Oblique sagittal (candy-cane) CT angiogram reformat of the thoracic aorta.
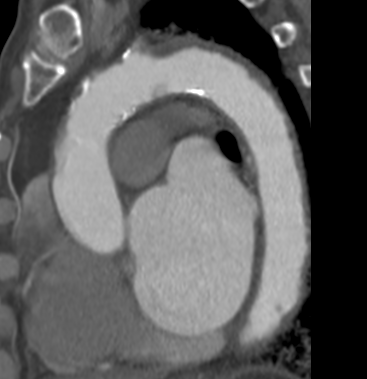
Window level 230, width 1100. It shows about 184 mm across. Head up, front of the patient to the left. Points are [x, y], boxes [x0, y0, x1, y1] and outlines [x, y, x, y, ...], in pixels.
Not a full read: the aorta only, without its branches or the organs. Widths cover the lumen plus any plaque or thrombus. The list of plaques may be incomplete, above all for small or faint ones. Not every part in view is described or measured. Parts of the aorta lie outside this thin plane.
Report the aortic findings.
Aorta from the ascending part to the descending thoracic part [50, 40, 310, 349]: no aneurysm, dissection or stenosis, up to about 30 mm wide on this picture. Non-calcified plaque or thrombus: outline [64, 115, 67, 116, 65, 131, 60, 141, 57, 142, 58, 146, 54, 148, 52, 144, 57, 141, 54, 138, 56, 126]; outline [162, 40, 202, 40, 217, 48, 225, 48, 228, 53, 241, 58, 246, 65, 258, 70, 263, 79, 261, 82, 257, 81, 250, 76, 244, 65, 233, 62, 214, 49, 209, 51, 200, 47, 184, 47, 165, 57, 154, 57, 146, 52, 145, 49, 149, 45, 160, 45]; outline [297, 301, 300, 304, 295, 310, 296, 314, 288, 319, 286, 324, 282, 324, 278, 333, 271, 337, 273, 330, 281, 324, 282, 317, 286, 313, 292, 314]. Wall calcification: [86, 85]; [125, 55]; [200, 92].